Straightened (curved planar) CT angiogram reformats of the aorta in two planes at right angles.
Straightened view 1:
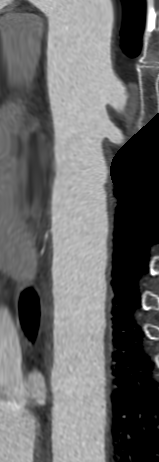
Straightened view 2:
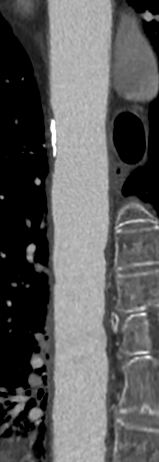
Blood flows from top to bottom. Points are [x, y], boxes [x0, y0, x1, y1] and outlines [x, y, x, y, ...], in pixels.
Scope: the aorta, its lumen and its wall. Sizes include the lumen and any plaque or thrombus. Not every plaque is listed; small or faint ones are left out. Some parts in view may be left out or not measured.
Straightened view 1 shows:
Aorta from the ascending part to the descending thoracic part: [31, 0, 129, 461]
- finding: no dissection or stenosis seen
- non-calcified plaque or thrombus: outline [107, 177, 111, 180, 107, 194, 111, 201, 108, 215, 104, 193, 106, 191, 103, 187]; outline [105, 314, 109, 315, 108, 329, 111, 331, 107, 346, 110, 356, 108, 360, 110, 378, 108, 380, 105, 379, 104, 374, 105, 357, 102, 338, 106, 326]; outline [108, 103, 117, 111, 126, 104, 125, 117, 120, 119, 117, 115, 112, 114, 112, 109, 107, 112, 105, 106]
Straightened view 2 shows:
Aorta from the ascending part to the descending thoracic part: [46, 0, 112, 461]
- finding: no aneurysm, dissection or stenosis
- non-calcified plaque or thrombus: [52, 331]; [105, 320]
- wall calcification: [52, 127]
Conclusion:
No dissection or stenosis here. Atherosclerosis, with calcified plaque and non-calcified plaque or thrombus.